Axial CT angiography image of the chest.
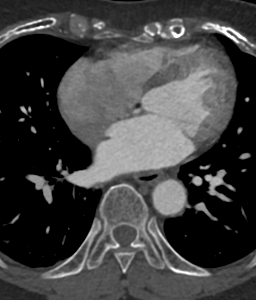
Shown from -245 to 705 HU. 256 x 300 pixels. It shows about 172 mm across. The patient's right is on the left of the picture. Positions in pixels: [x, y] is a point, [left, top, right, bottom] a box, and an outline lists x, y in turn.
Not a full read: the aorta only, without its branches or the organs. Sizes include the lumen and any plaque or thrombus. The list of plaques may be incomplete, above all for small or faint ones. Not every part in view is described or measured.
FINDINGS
Descending aorta [153, 180, 185, 214]: single lumen, without aneurysm or stenosis, about 23 mm across.
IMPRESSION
No aneurysm, dissection or stenosis here.